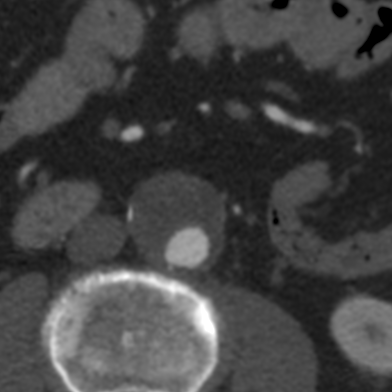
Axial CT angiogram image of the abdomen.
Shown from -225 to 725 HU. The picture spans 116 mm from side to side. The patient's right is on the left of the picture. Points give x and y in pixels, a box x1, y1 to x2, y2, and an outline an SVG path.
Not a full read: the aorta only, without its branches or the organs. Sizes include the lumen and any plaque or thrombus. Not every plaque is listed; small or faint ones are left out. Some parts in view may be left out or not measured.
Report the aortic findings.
Abdominal aorta: outline M163 172L194 174L219 199V236L208 254L194 266L152 259L138 247L129 229V206L138 188Z
- finding: dissection
- size: measuring 28 by 28 mm
- true lumen: (x=188, y=248), on the posterior side
- false lumen: (x=171, y=202), about 20 HU